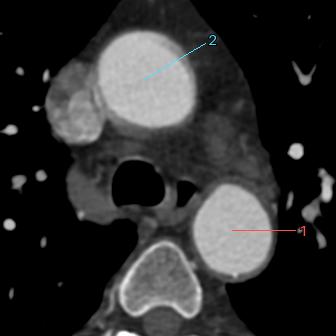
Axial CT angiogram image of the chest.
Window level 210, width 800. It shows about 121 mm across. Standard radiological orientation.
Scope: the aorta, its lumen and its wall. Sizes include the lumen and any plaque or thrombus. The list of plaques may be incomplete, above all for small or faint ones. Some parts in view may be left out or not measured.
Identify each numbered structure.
1. Lumen of the descending thoracic aorta.
2. Lumen of the ascending aorta.
Borderline calibre of the ascending aorta.